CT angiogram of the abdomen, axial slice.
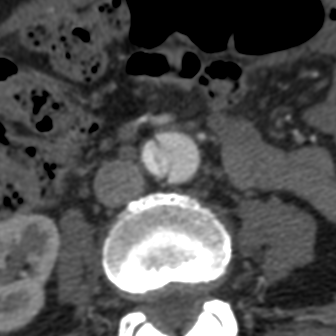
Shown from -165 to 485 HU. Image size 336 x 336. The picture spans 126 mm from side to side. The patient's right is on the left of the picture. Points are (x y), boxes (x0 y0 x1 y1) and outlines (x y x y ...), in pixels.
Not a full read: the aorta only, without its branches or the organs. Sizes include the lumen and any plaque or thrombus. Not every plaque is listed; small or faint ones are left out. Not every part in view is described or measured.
Aorta:
Abdominal aorta (142 133 198 182): dissection, measuring 22 by 18 mm. True lumen: (151 161), on the right side. False lumen: (179 156), about 270 HU.
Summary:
Dissection of the abdominal aorta.